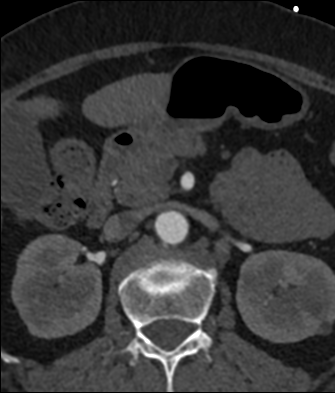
CT angiography of the abdomen, axial slice.
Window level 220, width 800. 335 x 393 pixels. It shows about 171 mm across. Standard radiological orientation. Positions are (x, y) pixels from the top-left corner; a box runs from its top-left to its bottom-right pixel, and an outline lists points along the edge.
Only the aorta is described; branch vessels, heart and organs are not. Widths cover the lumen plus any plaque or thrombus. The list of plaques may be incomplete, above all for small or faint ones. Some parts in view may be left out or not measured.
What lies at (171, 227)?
Patent lumen of the abdominal aorta.
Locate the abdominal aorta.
(156, 211)-(186, 243).
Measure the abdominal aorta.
Measuring 17 by 16 mm.
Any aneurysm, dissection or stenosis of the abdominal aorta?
Single lumen, without aneurysm or stenosis.
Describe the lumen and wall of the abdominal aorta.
Patent lumen: about 350 HU.